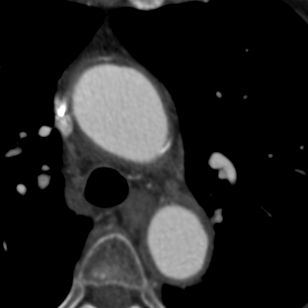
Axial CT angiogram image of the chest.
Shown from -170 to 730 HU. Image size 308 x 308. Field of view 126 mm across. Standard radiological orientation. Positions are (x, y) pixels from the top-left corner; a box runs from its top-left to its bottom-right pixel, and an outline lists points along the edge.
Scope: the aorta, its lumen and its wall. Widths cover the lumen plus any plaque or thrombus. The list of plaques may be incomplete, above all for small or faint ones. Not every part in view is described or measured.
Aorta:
Ascending aorta (69, 55)-(168, 162): no dissection or stenosis seen; the true width is hard to judge on this cut, about 34 mm wide, cut at a slant. Non-calcified plaque or thrombus: outline (94, 55) (101, 56) (99, 62) (85, 69) (73, 85) (73, 92) (69, 92) (69, 81) (76, 68) (86, 58), on the right anterior side; outline (108, 57) (123, 58) (133, 66) (110, 64), on the anterior side.
Descending thoracic aorta (140, 194)-(211, 284): no aneurysm, dissection or stenosis, short axis about 29 mm (oblique cut). Patent lumen: outline (171, 204) (191, 211) (198, 218) (207, 239) (201, 269) (184, 279) (174, 279) (163, 274) (154, 262) (148, 246) (151, 219) (161, 208), about 440 HU. Non-calcified plaque or thrombus: (145, 249), along the right wall; (163, 202), on the right anterior side; (183, 201), on the left anterior side.
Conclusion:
No dissection or stenosis here. Atherosclerosis, with non-calcified plaque or thrombus.